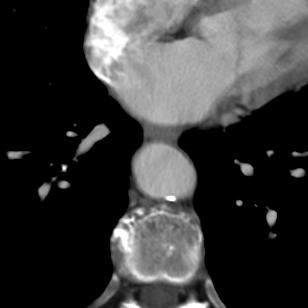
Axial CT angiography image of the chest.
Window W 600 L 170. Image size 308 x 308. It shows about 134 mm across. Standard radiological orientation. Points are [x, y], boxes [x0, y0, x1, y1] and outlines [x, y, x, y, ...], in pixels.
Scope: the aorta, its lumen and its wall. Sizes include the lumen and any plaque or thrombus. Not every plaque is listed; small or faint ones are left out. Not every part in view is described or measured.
Findings:
Descending aorta [136, 145, 192, 199]: not aneurysmal, dissected or narrowed, about 22 mm wide, cut at a slant. Calcified plaque: [171, 198], on the posterior side.
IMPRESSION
No aneurysm, dissection or stenosis here. Atherosclerosis, with aortic wall calcification.